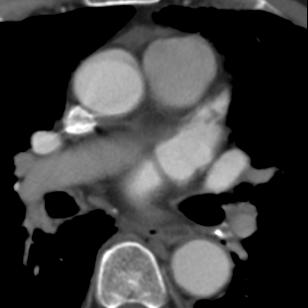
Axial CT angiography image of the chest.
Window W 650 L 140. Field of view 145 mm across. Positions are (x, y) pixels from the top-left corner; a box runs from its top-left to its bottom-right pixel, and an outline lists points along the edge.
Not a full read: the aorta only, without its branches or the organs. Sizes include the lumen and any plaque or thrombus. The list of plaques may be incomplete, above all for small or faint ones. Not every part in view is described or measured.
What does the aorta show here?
Ascending aorta: (75, 55)-(141, 115)
- finding: single lumen, without aneurysm or stenosis
- size: 32 x 28 mm
Descending thoracic aorta: (174, 240)-(227, 294)
- finding: single lumen, without aneurysm or stenosis
- size: measuring 26 by 25 mm